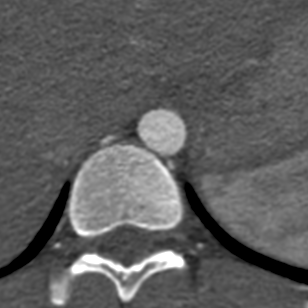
Axial CT angiogram image of the aorta.
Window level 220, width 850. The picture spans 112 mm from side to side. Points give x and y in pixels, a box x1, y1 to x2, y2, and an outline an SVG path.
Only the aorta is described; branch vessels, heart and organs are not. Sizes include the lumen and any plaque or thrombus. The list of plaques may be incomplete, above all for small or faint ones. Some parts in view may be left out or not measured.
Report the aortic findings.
Aorta x1=138 y1=110 x2=184 y2=153: unremarkable, measuring 18 by 16 mm. Lumen: near 380 HU.